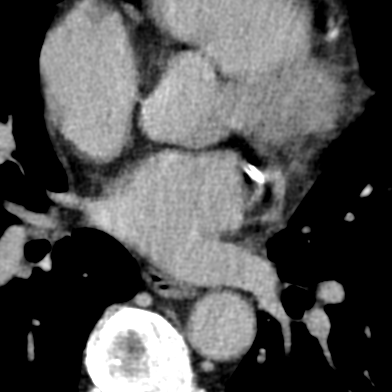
Axial CT image of the chest.
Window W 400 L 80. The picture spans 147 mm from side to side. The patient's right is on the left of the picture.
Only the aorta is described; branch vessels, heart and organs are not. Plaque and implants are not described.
Aortic parts shown: proximal ascending aorta and descending aorta.
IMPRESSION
Venous phase. The aortic blood measures about 150 HU. No significant aortic disease.